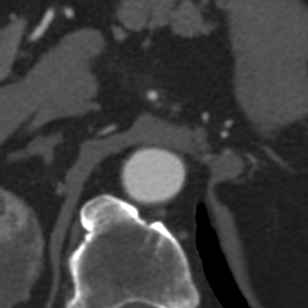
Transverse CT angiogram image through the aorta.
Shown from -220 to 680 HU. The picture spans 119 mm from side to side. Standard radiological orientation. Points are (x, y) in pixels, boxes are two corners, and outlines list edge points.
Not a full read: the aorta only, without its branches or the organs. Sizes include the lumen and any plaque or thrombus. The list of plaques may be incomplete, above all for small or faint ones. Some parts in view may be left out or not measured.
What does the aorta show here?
[{"segment": "aorta", "location": "(123, 148)-(184, 203)", "finding": "no aneurysm, dissection or stenosis", "size": "25 x 22 mm", "lumen": "about 370 HU"}]